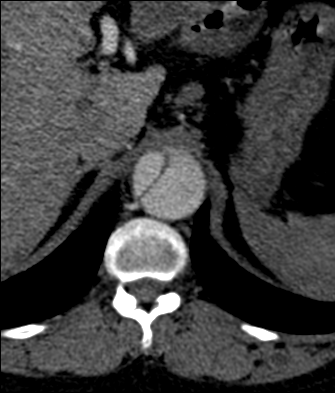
Axial CT angiography image of the aorta.
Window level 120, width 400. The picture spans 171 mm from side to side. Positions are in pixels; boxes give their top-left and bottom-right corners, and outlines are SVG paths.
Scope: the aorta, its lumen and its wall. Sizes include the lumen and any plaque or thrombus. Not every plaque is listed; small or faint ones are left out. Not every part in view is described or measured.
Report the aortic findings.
[{"segment": "aorta", "location": "x1=134 y1=148 x2=203 y2=218", "finding": "dissected, with a true and a false lumen", "size": "measuring 38 by 35 mm", "true lumen": "outline M149 152L161 153L164 164L160 167L158 177L136 195L135 166Z, on the right anterior side, about 150 HU", "false lumen": "(x=177, y=193), along the left posterior wall, near 150 HU"}]